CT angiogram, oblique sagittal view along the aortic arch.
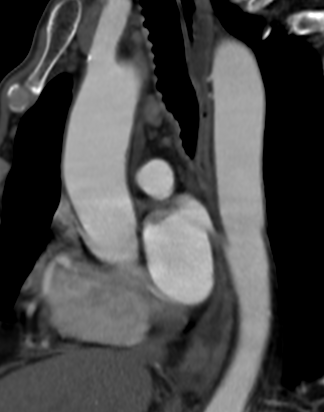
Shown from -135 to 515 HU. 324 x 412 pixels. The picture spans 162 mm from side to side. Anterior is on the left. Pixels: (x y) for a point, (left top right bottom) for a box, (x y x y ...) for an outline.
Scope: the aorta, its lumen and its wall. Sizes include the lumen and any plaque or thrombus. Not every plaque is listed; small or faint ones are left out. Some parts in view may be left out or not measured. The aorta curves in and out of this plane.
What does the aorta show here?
Ascending aorta (64 55 138 196): single lumen, without aneurysm or stenosis, greatest width here about 30 mm.
Aorta from the descending thoracic part to the diaphragm outline (226 42 240 45 252 58 262 91 259 152 262 223 259 234 266 260 268 314 252 383 241 411 207 411 240 351 244 316 226 252 230 242 220 208 215 149 215 86 211 75 218 49): single lumen, without aneurysm or stenosis, up to about 24 mm wide on this picture.